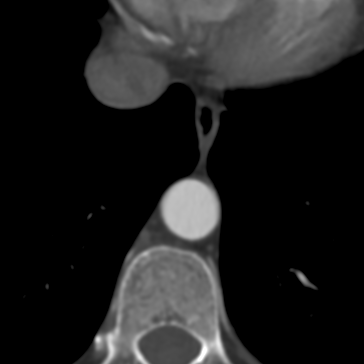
Axial CT angiography image of the chest.
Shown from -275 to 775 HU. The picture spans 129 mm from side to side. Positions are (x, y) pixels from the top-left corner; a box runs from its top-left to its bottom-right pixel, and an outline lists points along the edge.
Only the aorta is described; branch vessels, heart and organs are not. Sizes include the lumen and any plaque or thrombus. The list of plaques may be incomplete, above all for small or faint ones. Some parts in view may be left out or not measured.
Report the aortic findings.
[{"segment": "descending thoracic aorta", "location": "outline (181, 180) (198, 180) (216, 196) (216, 224) (200, 238) (183, 238) (175, 234) (162, 215) (164, 197)", "finding": "single lumen, without aneurysm or stenosis", "size": "measuring 21 by 20 mm"}]